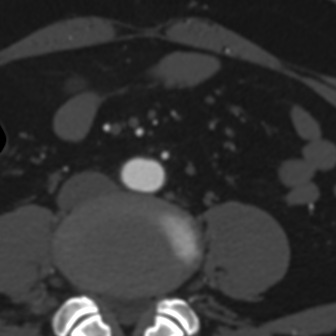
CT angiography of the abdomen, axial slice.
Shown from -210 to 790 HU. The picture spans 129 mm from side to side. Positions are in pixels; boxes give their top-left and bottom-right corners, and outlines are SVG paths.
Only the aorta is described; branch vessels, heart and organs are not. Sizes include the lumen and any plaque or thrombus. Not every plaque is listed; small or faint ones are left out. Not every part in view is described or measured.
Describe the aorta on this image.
Abdominal aorta x1=123 y1=158 x2=164 y2=190: no aneurysm, dissection or stenosis, about 13 mm wide, cut at a slant.